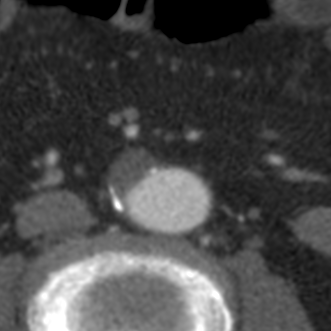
Transverse CT angiogram image through the abdomen.
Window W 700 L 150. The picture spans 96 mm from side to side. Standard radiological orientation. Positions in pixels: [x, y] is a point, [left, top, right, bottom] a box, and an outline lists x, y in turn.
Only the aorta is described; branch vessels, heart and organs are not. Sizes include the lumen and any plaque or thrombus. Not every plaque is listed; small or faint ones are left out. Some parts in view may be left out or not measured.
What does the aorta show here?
Abdominal aorta outline [129, 152, 148, 152, 190, 173, 206, 189, 208, 206, 204, 217, 187, 229, 162, 232, 145, 227, 129, 215, 120, 215, 108, 194, 108, 173]: single lumen, without aneurysm or stenosis, about 20 mm wide, cut at a slant. Patent lumen: outline [171, 168, 190, 173, 206, 189, 208, 206, 196, 225, 162, 232, 138, 222, 129, 213, 126, 197, 150, 170], on the left posterior side. Non-calcified plaque or thrombus: [130, 170], on the right anterior side, about 40 HU. Calcified plaque: [117, 205], on the right side.